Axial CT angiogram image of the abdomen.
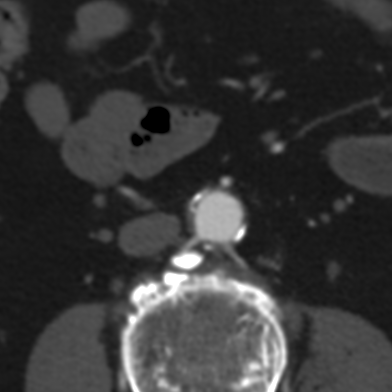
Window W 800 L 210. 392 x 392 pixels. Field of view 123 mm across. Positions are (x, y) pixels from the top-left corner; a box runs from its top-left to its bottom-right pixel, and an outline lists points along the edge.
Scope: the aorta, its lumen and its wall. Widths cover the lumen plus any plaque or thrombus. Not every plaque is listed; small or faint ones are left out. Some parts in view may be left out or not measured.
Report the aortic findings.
[{"segment": "abdominal aorta", "location": "(191, 190)-(245, 248)", "finding": "not aneurysmal, dissected or narrowed", "size": "about 18 mm across", "calcified plaque": "(240, 233), on the left posterior side"}]